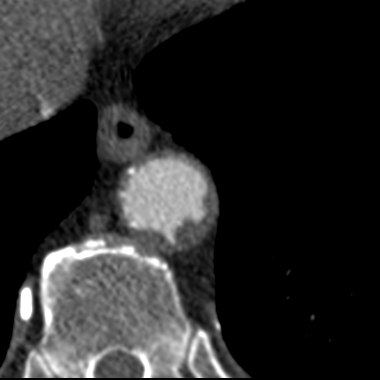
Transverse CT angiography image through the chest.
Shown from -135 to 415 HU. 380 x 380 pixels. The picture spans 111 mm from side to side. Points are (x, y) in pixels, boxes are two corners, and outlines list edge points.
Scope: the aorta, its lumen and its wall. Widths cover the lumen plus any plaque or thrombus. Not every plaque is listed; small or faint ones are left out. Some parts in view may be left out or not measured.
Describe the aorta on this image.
Descending aorta (120, 154)-(213, 245): no aneurysm, dissection or stenosis, 30 x 25 mm. Lumen: (163, 194), near 250 HU. Non-calcified plaque or thrombus: (157, 236), on the posterior side; outline (208, 191) (213, 194) (211, 226) (194, 243) (175, 245) (175, 228) (184, 219) (199, 221) (205, 215) (203, 196), along the left posterior wall.